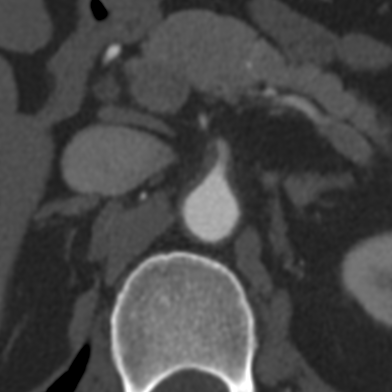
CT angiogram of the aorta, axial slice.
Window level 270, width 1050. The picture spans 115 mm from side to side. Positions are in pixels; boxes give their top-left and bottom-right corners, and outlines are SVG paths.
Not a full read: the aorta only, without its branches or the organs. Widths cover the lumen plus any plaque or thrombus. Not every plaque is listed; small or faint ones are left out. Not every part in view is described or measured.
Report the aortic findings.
Aorta x1=184 y1=172 x2=238 y2=240: no aneurysm, dissection or stenosis, measuring 20 by 16 mm.